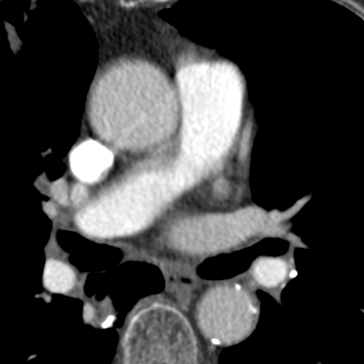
Axial CT angiography image of the chest.
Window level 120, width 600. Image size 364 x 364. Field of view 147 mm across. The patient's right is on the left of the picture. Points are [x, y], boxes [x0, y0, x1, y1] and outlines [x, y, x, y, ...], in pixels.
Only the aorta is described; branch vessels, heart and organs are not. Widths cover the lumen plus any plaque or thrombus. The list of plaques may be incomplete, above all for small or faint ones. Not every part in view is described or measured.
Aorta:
Ascending aorta [92, 63, 180, 149]: borderline calibre; not dissected or narrowed, 37 x 35 mm.
Descending aorta [200, 283, 257, 346]: not aneurysmal, dissected or narrowed, measuring 26 by 23 mm. Contrast-filled lumen: outline [216, 286, 228, 286, 248, 295, 243, 301, 252, 313, 250, 328, 236, 340, 231, 340, 227, 335, 222, 339, 208, 336, 201, 328, 201, 303], about 220 HU. Calcified plaque: [215, 341], along the right posterior wall; [238, 287], on the anterior side; [254, 310], along the left wall.
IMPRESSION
Borderline calibre of the ascending aorta. Atherosclerosis, with aortic wall calcification.